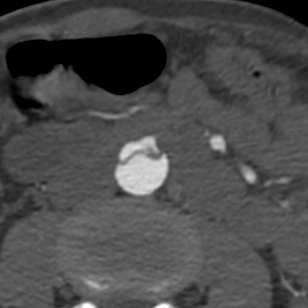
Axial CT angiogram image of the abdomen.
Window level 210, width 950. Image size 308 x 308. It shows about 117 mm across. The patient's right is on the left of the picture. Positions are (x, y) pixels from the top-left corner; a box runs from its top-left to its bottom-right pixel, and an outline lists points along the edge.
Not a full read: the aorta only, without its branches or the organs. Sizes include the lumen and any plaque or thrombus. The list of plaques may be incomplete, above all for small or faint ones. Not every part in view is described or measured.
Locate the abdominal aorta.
Outline (140, 139) (150, 139) (166, 157) (165, 178) (157, 188) (145, 195) (135, 195) (123, 189) (116, 180) (116, 167) (122, 148).
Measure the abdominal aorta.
About 21 mm across.
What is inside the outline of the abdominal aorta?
True lumen: outline (140, 139) (150, 139) (155, 146) (149, 147) (147, 152) (136, 151) (127, 160) (121, 160) (122, 148), along the anterior wall. False lumen: (140, 175), on the posterior side, near 500 HU.
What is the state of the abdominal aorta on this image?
Dissection, with two lumens.